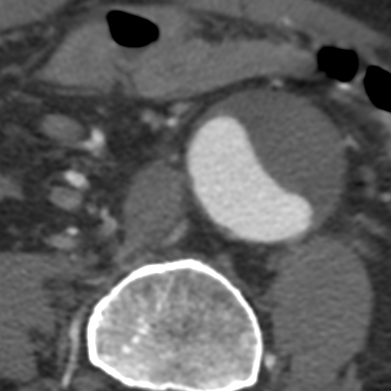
Transverse CT angiography image through the abdomen.
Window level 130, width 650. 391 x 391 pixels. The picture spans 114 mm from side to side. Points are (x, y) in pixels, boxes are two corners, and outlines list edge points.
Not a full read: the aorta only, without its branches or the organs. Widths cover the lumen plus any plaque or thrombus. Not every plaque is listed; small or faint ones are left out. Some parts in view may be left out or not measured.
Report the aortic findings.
Abdominal aorta: (188, 84)-(344, 240)
- finding: aneurysm
- size: 46 x 45 mm
- patent lumen: (235, 186), along the right posterior wall, near 300 HU
- non-calcified plaque or thrombus: outline (254, 84) (276, 84) (307, 96) (325, 112) (339, 135) (344, 152) (342, 183) (332, 205) (314, 223) (310, 222) (310, 204) (302, 196) (286, 192) (262, 168) (246, 131) (235, 118) (203, 118) (223, 96), on the left anterior side